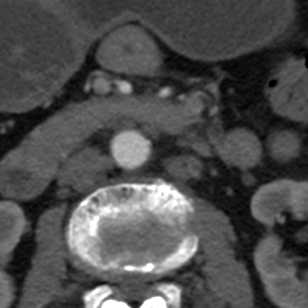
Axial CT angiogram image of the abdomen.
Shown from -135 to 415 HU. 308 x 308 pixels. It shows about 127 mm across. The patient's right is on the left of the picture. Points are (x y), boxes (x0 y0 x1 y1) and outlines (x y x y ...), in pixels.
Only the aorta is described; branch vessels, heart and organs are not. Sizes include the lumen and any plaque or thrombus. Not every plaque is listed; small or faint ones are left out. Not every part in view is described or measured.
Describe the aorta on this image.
Abdominal aorta: (109 128 151 170)
- finding: single lumen, without aneurysm or stenosis
- size: diameter about 18 mm
- patent lumen: outline (125 131 138 132 148 141 150 149 145 160 132 169 120 165 112 154 114 137)